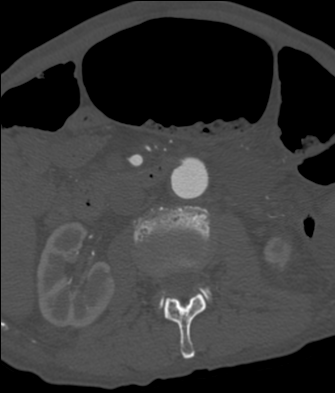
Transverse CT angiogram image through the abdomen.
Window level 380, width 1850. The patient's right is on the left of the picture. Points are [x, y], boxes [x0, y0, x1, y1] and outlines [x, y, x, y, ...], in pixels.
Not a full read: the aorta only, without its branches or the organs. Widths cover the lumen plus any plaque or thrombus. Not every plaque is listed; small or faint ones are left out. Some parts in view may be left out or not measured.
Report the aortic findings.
Abdominal aorta: outline [188, 157, 201, 161, 209, 168, 207, 169, 209, 185, 201, 194, 195, 197, 183, 198, 173, 190, 170, 177, 177, 164]
- finding: no aneurysm, dissection or stenosis
- lumen: near 670 HU